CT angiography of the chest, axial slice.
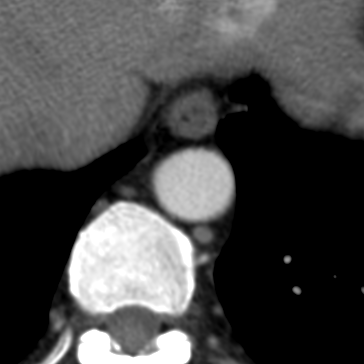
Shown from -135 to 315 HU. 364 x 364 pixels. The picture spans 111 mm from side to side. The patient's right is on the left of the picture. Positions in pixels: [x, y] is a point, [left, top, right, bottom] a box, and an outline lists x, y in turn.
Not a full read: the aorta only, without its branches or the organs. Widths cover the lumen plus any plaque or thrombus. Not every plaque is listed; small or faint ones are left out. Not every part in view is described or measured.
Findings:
Descending thoracic aorta outline [188, 150, 217, 155, 230, 173, 228, 202, 199, 220, 172, 213, 156, 191, 158, 169, 174, 155]: no aneurysm, dissection or stenosis, measuring 23 by 21 mm.
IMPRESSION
No aneurysm, dissection or stenosis here.